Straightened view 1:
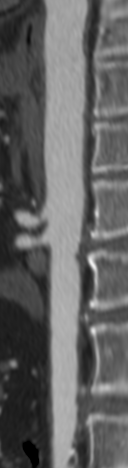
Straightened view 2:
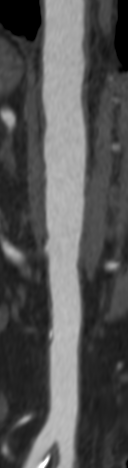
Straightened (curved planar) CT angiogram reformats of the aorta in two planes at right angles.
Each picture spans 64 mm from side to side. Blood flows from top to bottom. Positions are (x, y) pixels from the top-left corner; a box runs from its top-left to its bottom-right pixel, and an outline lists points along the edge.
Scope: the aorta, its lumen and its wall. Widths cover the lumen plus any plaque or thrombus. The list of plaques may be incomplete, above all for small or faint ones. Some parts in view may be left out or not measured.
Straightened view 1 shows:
Aorta from the descending thoracic part to the abdominal part outline (41, 0) (87, 0) (89, 8) (81, 155) (86, 180) (75, 253) (83, 264) (75, 467) (50, 464) (52, 269) (43, 214): not aneurysmal, dissected or narrowed, greatest width here about 22 mm. Non-calcified wall material: (43, 77); (72, 462).
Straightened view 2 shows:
Aorta from the descending thoracic part to the abdominal part outline (42, 0) (88, 0) (89, 8) (88, 180) (82, 190) (75, 266) (83, 275) (78, 280) (82, 313) (76, 354) (76, 467) (25, 463) (30, 444) (50, 415) (52, 395) (47, 338) (52, 295) (51, 280) (45, 275) (50, 260) (45, 248) (44, 134) (39, 107): no aneurysm, dissection or stenosis, up to about 24 mm wide on this picture. Non-calcified wall material: (55, 453); (85, 42). Wall calcification: (42, 465).
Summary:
No aneurysm, dissection or stenosis here. Atherosclerosis, with calcified plaque and non-calcified plaque or thrombus.